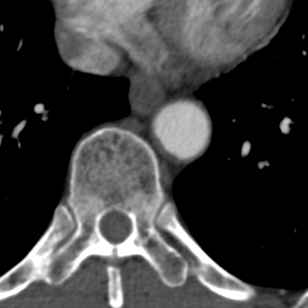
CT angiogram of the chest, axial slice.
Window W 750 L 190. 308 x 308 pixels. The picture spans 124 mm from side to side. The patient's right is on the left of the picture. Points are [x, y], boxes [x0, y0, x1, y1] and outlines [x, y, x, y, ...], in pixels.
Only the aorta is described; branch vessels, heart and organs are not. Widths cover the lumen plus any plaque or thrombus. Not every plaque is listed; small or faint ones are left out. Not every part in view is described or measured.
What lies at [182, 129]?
Patent lumen of the descending thoracic aorta.
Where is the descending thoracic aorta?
Outline [178, 102, 195, 105, 207, 120, 205, 143, 189, 157, 178, 157, 170, 152, 155, 132, 158, 114, 165, 107].
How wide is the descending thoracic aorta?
Measuring 23 by 21 mm.
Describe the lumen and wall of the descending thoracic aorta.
Patent lumen: near 360 HU.
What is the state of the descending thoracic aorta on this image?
No aneurysm, dissection or stenosis.